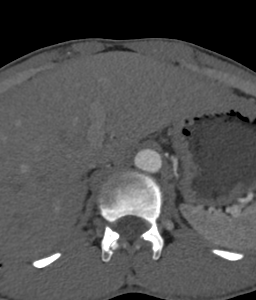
Transverse CT angiography image through the aorta.
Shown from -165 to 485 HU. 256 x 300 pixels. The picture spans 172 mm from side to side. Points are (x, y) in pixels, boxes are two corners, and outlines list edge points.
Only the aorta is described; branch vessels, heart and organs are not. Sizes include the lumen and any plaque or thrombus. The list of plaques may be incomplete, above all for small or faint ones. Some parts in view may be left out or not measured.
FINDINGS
Aorta (135, 150)-(160, 171): normal, 18 x 14 mm.
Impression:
Normal aorta here.